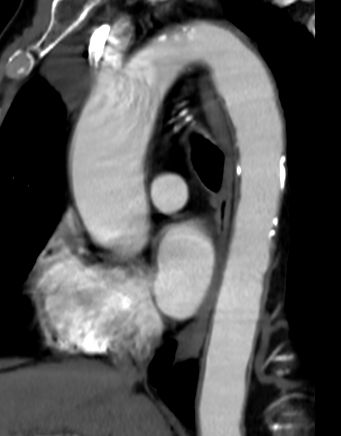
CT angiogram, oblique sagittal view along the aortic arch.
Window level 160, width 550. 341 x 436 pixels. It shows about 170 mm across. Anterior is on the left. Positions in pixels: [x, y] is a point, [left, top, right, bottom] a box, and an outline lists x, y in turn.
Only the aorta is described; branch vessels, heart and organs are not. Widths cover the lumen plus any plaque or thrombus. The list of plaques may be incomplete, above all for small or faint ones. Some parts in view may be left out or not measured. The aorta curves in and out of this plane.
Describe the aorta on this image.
Aorta from the ascending part to the descending thoracic part [66, 23, 287, 435]: borderline calibre in the ascending part; not dissected or narrowed, greatest width here about 36 mm. Non-calcified wall material: outline [217, 91, 225, 99, 236, 127, 241, 153, 241, 160, 237, 163, 234, 158, 231, 127, 219, 107]; outline [236, 176, 241, 177, 241, 197, 237, 214, 234, 215]; outline [285, 189, 287, 199, 284, 201, 282, 214, 276, 215, 277, 194]. Wall calcification: [238, 170]; [272, 232]; [275, 221]; [282, 171].